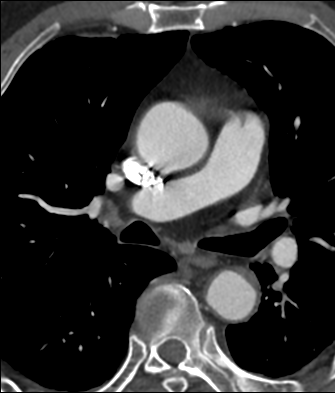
Transverse CT angiography image through the chest.
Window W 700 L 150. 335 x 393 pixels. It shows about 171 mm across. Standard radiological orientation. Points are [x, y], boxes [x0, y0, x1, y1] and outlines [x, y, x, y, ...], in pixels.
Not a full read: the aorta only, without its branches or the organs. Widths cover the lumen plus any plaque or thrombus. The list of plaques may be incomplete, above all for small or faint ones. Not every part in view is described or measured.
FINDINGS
Proximal ascending aorta [138, 103, 206, 172]: borderline calibre; not dissected or narrowed, measuring 36 by 35 mm.
Descending aorta [208, 270, 257, 319]: not aneurysmal, dissected or narrowed, 26 x 24 mm. Patent lumen: about 290 HU. Non-calcified plaque or thrombus: [249, 278], on the left anterior side.
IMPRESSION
Borderline calibre of the proximal ascending aorta. Atherosclerosis, with non-calcified plaque or thrombus.